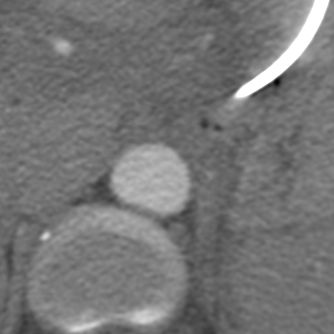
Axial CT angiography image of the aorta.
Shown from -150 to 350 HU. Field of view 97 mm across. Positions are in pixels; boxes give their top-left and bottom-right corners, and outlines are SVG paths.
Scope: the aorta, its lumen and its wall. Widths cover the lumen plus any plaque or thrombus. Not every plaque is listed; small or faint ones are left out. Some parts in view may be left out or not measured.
Findings:
Aorta outline M141 146L172 150L184 165L186 197L174 211L125 202L116 192L114 169L130 150Z: not aneurysmal, dissected or narrowed, 22 x 19 mm.
Conclusion:
No aneurysm, dissection or stenosis here.